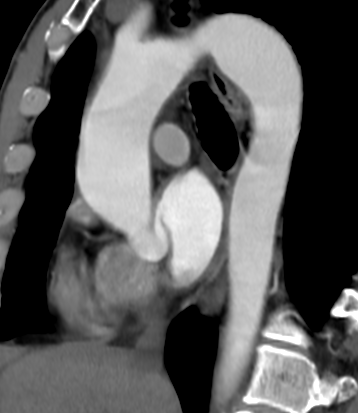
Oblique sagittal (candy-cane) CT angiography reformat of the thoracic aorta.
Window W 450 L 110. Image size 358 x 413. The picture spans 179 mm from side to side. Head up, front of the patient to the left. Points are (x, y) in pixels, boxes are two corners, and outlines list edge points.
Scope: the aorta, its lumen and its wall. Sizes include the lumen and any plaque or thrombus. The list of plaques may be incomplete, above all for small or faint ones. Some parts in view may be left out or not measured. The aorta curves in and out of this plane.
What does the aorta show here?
Aorta from the ascending part to the descending thoracic part: outline (227, 16) (250, 19) (283, 42) (298, 78) (298, 110) (258, 320) (243, 362) (233, 380) (225, 382) (233, 323) (232, 204) (257, 136) (251, 97) (209, 49) (194, 55) (150, 122) (146, 226) (94, 221) (77, 167) (82, 129) (110, 67) (157, 39) (187, 42) (200, 28)
- finding: borderline calibre in the ascending part; not dissected or narrowed
- size: greatest width here about 35 mm